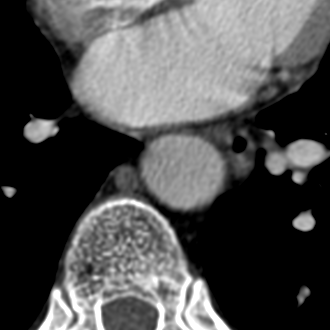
Axial CT angiogram image of the chest.
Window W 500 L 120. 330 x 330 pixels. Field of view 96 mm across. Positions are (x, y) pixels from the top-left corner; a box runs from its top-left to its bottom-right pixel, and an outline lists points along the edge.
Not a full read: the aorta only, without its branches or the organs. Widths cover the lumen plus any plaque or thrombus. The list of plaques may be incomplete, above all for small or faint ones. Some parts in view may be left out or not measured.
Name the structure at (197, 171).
Lumen of the descending thoracic aorta.
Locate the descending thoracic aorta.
(144, 136)-(221, 206).
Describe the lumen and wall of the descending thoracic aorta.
Lumen: about 160 HU.
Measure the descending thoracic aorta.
23 x 21 mm.
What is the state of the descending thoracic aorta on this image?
Single lumen, without aneurysm or stenosis.